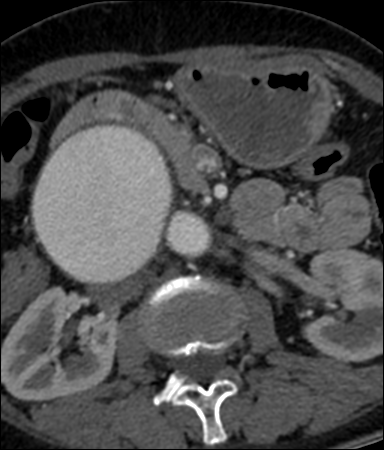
CT angiogram of the abdomen, axial slice.
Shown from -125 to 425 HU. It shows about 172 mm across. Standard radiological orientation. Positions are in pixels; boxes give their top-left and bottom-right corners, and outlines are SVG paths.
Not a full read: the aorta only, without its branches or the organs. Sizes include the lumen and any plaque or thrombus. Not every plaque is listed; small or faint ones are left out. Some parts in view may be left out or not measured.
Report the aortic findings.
Abdominal aorta x1=33 y1=126 x2=209 y2=282: aneurysmal, measuring 74 by 69 mm.